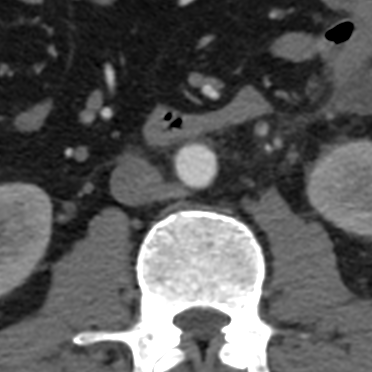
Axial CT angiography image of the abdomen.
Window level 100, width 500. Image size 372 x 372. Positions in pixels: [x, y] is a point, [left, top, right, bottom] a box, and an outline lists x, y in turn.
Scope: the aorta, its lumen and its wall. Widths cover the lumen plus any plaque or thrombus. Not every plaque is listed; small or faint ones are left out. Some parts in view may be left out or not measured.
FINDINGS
Abdominal aorta [177, 145, 213, 186]: no aneurysm, dissection or stenosis. Contrast-filled lumen: near 210 HU.
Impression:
No aneurysm, dissection or stenosis here.